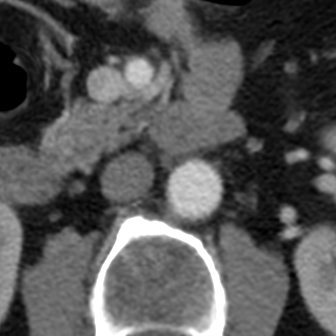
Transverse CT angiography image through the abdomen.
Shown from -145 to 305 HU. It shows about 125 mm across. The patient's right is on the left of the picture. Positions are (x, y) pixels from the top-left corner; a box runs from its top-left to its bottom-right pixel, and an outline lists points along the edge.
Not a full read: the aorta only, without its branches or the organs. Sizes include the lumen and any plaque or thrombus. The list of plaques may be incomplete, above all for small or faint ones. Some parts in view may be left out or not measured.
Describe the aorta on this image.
Abdominal aorta: (170, 162)-(219, 217)
- finding: not aneurysmal, dissected or narrowed
- size: 21 x 19 mm